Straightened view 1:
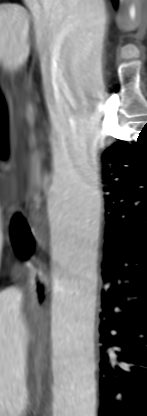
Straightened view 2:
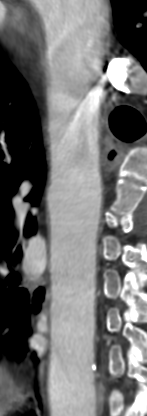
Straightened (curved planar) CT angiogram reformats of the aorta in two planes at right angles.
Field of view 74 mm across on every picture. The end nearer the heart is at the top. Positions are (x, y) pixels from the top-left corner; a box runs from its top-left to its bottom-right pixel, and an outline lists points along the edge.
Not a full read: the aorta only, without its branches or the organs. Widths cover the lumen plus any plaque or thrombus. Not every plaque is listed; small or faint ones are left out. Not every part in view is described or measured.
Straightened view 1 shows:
Aorta from the ascending part to the descending thoracic part: (25, 0)-(108, 415)
- finding: no aneurysm, dissection or stenosis
- size: up to about 34 mm wide on this picture
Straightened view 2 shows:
Aorta from the ascending part to the descending thoracic part: (30, 0)-(107, 415)
- finding: not aneurysmal, dissected or narrowed
- size: cut off-center by this plane
- calcified plaque: (93, 367)
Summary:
No aneurysm, dissection or stenosis here. Atherosclerosis, with calcified plaque.